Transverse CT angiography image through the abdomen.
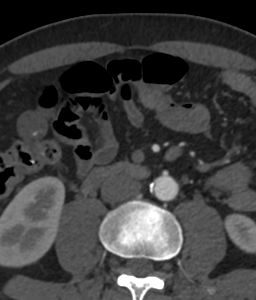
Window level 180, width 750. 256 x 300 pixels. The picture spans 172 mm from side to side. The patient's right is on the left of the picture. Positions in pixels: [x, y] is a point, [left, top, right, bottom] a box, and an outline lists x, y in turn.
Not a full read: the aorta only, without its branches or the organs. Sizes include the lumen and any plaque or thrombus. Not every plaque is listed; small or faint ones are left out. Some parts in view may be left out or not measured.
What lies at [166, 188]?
Lumen of the abdominal aorta.
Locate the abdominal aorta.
Outline [163, 175, 167, 175, 177, 184, 175, 195, 167, 200, 163, 200, 150, 192, 150, 185].
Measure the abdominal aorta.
Diameter about 18 mm.
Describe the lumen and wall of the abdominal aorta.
Lumen: about 320 HU. Wall calcification: [151, 185], along the right wall.
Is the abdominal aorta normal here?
Single lumen, without aneurysm or stenosis.